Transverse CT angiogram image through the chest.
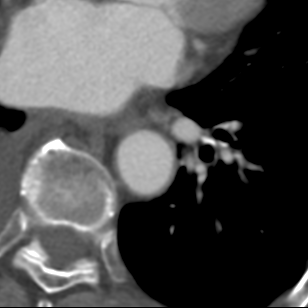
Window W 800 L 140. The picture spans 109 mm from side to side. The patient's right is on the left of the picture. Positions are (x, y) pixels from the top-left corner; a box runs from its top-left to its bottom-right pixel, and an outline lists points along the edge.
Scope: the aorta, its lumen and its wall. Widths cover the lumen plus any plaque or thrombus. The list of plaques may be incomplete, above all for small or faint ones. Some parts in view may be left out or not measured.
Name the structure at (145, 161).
Contrast-filled lumen of the descending aorta.
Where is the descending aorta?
Outline (135, 132) (156, 133) (172, 151) (169, 179) (151, 193) (134, 191) (124, 182) (118, 168) (118, 147).
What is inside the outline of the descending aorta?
Contrast-filled lumen: about 310 HU.
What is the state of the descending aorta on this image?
Not aneurysmal, dissected or narrowed.
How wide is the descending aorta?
22 x 19 mm.